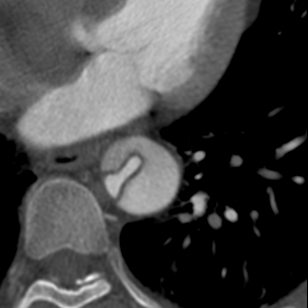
CT angiogram of the chest, axial slice.
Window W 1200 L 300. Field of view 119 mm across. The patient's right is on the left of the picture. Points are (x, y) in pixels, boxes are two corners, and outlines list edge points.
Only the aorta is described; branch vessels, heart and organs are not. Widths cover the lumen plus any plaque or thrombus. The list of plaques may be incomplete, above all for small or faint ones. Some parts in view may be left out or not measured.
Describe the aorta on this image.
[{"segment": "descending thoracic aorta", "location": "(101, 136)-(178, 215)", "finding": "dissected, with a true and a false lumen", "size": "diameter about 30 mm", "true lumen": "(114, 182), on the right side, near 540 HU", "false lumen": "(154, 187), nearly circumferential, about 470 HU"}]